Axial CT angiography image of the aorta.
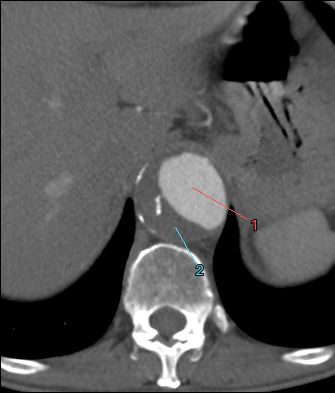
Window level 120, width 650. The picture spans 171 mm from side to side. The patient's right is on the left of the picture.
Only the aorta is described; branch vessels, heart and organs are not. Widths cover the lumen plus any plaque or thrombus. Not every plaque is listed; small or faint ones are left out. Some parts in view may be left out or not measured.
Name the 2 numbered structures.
1. Contrast-filled lumen of the aorta.
2. Non-calcified wall material in the aorta.
Aneurysm of the aorta. Calcified and non-calcified wall material.